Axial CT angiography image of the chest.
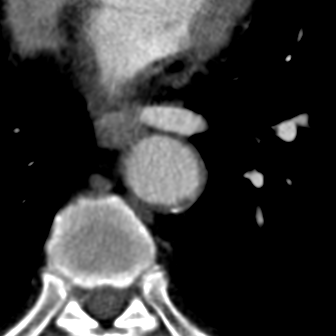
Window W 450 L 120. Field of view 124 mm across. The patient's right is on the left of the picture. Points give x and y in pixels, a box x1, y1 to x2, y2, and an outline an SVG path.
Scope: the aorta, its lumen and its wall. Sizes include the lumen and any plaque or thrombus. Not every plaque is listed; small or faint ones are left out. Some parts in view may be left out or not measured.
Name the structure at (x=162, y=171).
Patent lumen of the descending thoracic aorta.
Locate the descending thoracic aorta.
x1=124 y1=136 x2=204 y2=211.
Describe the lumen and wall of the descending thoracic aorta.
Patent lumen: near 190 HU. Non-calcified wall material: (x=162, y=207), on the posterior side; (x=184, y=203), on the left posterior side; (x=201, y=169), on the left side.
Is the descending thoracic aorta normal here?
No aneurysm, dissection or stenosis.
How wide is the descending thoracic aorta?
About 29 mm across.